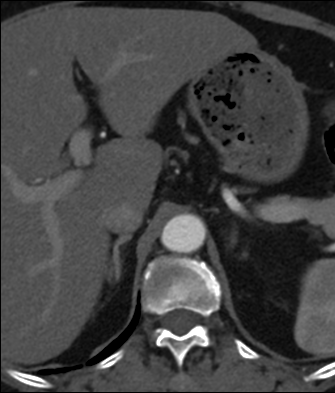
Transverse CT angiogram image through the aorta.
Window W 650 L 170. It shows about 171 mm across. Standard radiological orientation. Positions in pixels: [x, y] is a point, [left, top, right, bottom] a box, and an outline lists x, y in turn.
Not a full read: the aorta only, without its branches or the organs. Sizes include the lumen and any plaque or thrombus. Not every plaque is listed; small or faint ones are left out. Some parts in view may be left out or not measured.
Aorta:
Aorta [164, 216, 203, 251]: no aneurysm, dissection or stenosis, 21 x 18 mm.
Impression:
No aneurysm, dissection or stenosis here.